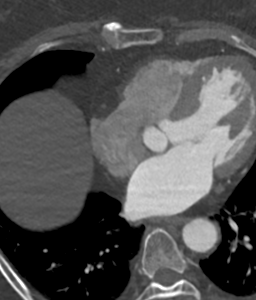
Transverse CT angiogram image through the chest.
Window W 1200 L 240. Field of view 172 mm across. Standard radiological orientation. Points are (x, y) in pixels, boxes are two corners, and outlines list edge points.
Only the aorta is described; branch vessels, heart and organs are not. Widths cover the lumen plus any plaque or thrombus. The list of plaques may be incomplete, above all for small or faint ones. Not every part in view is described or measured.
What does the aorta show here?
Descending aorta (183, 218)-(217, 251): single lumen, without aneurysm or stenosis, 24 x 22 mm. Contrast-filled lumen: near 500 HU.